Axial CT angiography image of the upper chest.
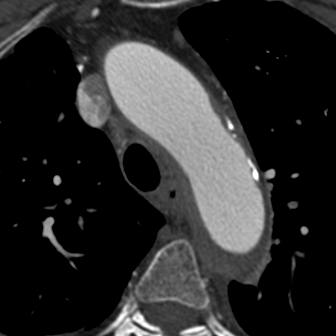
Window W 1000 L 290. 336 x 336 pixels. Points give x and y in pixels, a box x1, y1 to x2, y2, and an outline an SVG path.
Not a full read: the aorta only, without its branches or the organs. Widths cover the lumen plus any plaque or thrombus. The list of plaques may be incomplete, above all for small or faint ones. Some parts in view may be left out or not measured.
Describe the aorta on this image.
Aortic arch outline M130 42L149 45L187 70L220 106L233 123L240 142L254 157L265 193L267 240L261 260L248 273L238 277H223L204 265L196 250L189 211L172 161L156 140L136 126L117 105L107 83L105 57L113 47Z: non-enhancing wall thickening beside the lumen. Contrast-filled lumen: outline M130 42L149 45L187 70L203 88L212 112L220 120L227 135L239 142L263 206V225L259 237L248 250H228L211 237L189 175L157 139L136 126L117 105L107 83L105 57L113 47Z, taking 80% of the vessel's area. Wall thickening: (x=218, y=111); (x=224, y=262). Wall calcification: (x=230, y=126); (x=255, y=174).